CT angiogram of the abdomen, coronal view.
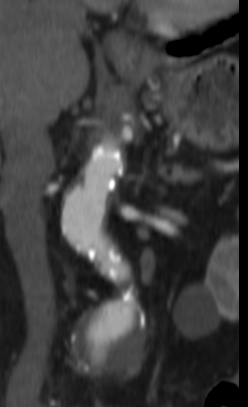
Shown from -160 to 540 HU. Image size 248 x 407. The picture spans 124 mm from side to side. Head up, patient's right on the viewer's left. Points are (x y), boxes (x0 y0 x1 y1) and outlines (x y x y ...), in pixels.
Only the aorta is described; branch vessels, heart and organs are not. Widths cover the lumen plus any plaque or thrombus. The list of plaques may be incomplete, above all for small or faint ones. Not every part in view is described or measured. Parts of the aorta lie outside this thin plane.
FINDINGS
Abdominal aorta (63 145 123 272): single lumen, without aneurysm or stenosis, greatest width here about 19 mm. Lumen: outline (100 145 112 145 117 149 110 157 122 168 113 173 106 186 99 223 102 239 110 248 107 254 112 258 105 266 91 247 87 251 77 249 63 232 67 198 76 188 82 190 85 187 88 166 95 165 103 156), near 290 HU. Calcified plaque: (91 255); (100 151); (111 184); (117 155).
Abdominal aorta outline (114 253 126 268 118 279 131 280 141 301 145 344 134 362 117 372 80 369 72 356 71 335 83 313 115 292 107 273 101 272): aneurysmal, up to about 32 mm wide on this picture. Lumen: (114 321); (120 272). Non-calcified plaque or thrombus: (115 354), near 40 HU. Calcified plaque: (112 256); (126 297).
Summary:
Aneurysm of the abdominal aorta. Calcified plaque and non-calcified plaque or thrombus.